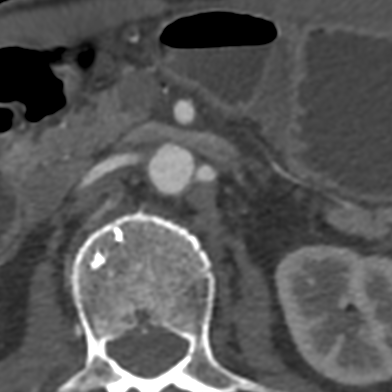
CT angiography of the abdomen, axial slice.
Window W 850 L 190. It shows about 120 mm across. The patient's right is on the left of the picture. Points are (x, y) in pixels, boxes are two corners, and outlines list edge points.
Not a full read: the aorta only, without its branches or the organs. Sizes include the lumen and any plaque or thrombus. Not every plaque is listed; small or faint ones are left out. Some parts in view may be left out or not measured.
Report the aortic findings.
Abdominal aorta: (149, 144)-(197, 194)
- finding: no aneurysm, dissection or stenosis
- size: about 15 mm across